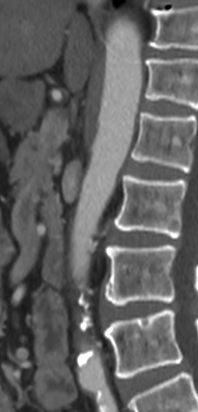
CT angiography of the abdomen, sagittal view.
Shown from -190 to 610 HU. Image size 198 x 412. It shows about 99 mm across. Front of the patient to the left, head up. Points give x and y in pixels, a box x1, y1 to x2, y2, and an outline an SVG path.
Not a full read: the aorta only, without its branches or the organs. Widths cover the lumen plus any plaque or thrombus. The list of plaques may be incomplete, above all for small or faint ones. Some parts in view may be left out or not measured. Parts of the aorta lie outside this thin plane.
Aorta:
Aorta from the descending thoracic part to the abdominal part outline M116 21L133 24L140 39L139 101L124 161L101 210L95 232L90 236L95 243L94 252L89 256L84 278L78 279L74 277L71 264L74 221L98 132L106 36Z: no aneurysm, dissection or stenosis, up to about 19 mm wide on this picture.
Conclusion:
No aneurysm, dissection or stenosis here.